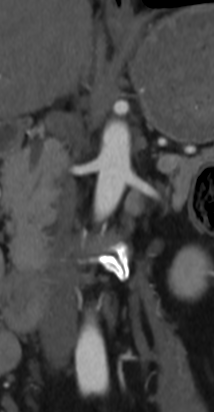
CT angiography of the abdomen, coronal view.
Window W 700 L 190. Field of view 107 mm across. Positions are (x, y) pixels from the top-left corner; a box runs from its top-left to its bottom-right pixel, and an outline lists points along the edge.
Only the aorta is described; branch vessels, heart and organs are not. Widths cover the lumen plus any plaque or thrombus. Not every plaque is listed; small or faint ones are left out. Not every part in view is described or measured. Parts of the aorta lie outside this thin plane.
Aorta:
Abdominal aorta (97, 125)-(128, 214): no aneurysm, dissection or stenosis, greatest width here about 14 mm.
Abdominal aorta (77, 328)-(105, 389): not aneurysmal, dissected or narrowed, greatest width here about 14 mm.
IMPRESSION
No aneurysm, dissection or stenosis here.